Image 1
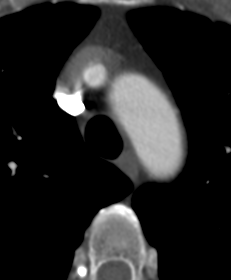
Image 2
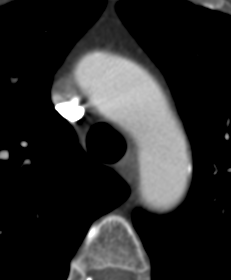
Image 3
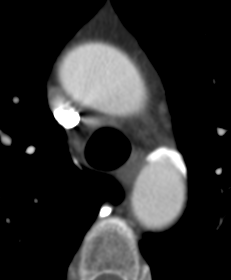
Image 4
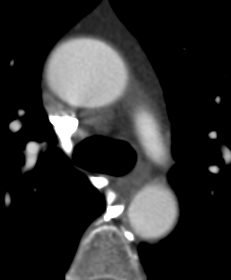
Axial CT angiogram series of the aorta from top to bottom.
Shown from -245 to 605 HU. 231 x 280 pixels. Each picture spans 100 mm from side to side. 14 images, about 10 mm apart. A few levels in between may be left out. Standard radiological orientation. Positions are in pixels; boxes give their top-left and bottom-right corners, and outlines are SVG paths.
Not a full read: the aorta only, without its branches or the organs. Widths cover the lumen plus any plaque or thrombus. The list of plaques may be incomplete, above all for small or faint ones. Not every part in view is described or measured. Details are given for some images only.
Image 4. Ascending aorta x1=49 y1=39 x2=126 y2=106: no aneurysm, dissection or stenosis, about 29 mm wide, cut at a slant. Descending thoracic aorta x1=128 y1=185 x2=175 y2=237: single lumen, without aneurysm or stenosis, about 22 mm across.
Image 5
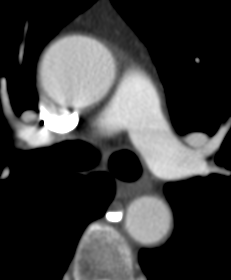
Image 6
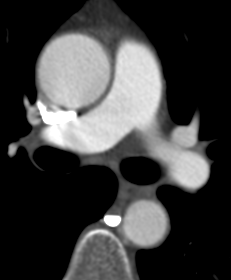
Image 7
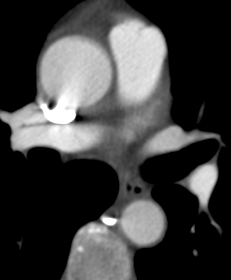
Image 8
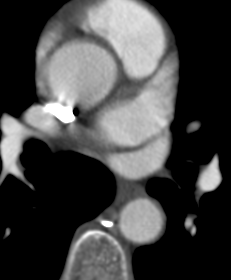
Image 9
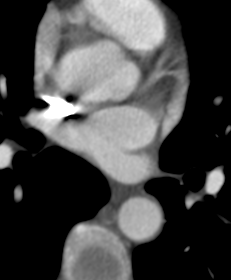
Image 8. Descending thoracic aorta x1=120 y1=199 x2=160 y2=241: not aneurysmal, dissected or narrowed, about 18 mm across.
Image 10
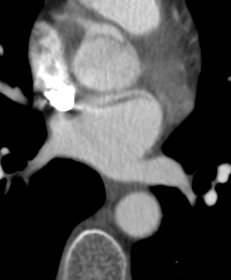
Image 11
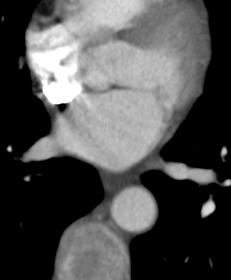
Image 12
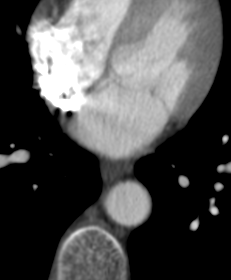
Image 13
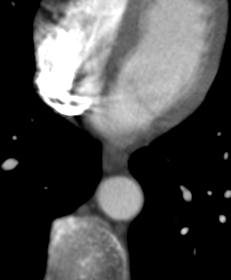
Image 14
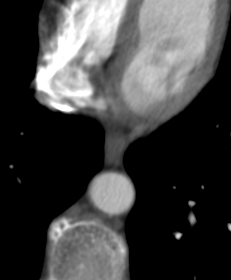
Image 13. Descending thoracic aorta x1=99 y1=177 x2=141 y2=218: no aneurysm, dissection or stenosis, 19 x 18 mm.
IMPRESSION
No aneurysm, dissection or stenosis on these images. Atherosclerosis, with calcified plaque.